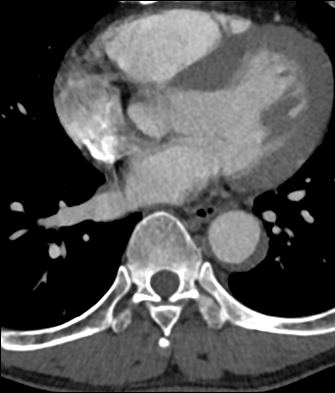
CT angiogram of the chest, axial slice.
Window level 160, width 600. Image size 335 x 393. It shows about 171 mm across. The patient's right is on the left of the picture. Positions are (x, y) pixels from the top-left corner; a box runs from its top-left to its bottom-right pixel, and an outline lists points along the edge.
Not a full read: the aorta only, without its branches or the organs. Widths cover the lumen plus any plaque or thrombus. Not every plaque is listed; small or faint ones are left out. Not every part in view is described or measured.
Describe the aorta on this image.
Descending thoracic aorta: outline (231, 211) (241, 211) (251, 215) (264, 232) (266, 241) (264, 255) (256, 265) (248, 269) (237, 270) (224, 265) (212, 250) (208, 238) (211, 224) (220, 215)
- finding: no aneurysm, dissection or stenosis
- size: diameter about 30 mm
- patent lumen: outline (231, 211) (241, 211) (246, 215) (251, 215) (260, 231) (253, 251) (239, 262) (220, 260) (212, 250) (208, 238) (211, 224) (220, 215)
- non-calcified plaque or thrombus: (255, 257), on the left posterior side